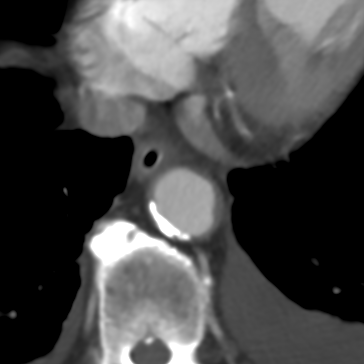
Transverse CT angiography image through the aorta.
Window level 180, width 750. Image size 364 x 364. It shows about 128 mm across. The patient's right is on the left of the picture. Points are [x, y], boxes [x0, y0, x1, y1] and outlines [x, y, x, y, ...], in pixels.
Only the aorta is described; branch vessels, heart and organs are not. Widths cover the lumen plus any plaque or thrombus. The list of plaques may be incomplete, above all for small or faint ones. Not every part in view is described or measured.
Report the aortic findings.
Aorta [147, 166, 218, 241]: no aneurysm, dissection or stenosis, about 25 mm across. Lumen: outline [174, 170, 186, 170, 211, 185, 212, 220, 209, 227, 197, 235, 178, 226, 158, 208, 156, 184], near 290 HU. Non-calcified wall material: [215, 212], on the left side, near 100 HU. Calcified plaque: [166, 228], along the right posterior wall.